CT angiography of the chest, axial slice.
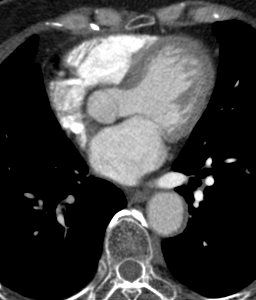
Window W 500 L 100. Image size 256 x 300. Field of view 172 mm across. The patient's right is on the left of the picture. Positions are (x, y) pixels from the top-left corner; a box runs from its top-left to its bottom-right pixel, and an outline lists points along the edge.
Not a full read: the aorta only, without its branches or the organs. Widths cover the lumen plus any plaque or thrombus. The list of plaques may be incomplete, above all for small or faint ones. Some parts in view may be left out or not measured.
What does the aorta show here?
Descending thoracic aorta: (145, 193)-(187, 235)
- finding: single lumen, without aneurysm or stenosis
- size: measuring 29 by 29 mm
- lumen: outline (159, 193) (176, 194) (182, 206) (179, 226) (176, 230) (172, 230) (167, 234) (159, 233) (152, 226) (147, 224) (149, 221) (149, 203) (152, 198), about 180 HU
- non-calcified plaque or thrombus: (184, 217), on the left side